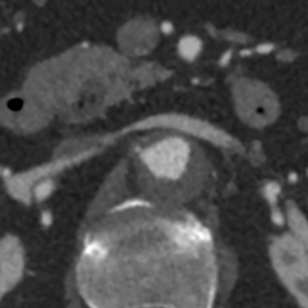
CT angiogram of the abdomen, axial slice.
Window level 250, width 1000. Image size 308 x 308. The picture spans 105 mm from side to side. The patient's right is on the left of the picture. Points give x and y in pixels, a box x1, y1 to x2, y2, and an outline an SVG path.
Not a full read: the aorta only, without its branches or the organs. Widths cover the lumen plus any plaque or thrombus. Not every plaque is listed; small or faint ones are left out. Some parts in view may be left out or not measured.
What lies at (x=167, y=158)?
Lumen of the abdominal aorta.
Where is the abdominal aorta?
Outline M161 132H181L191 136L205 150L209 160V180L205 189L191 203L181 207H161L150 202L137 189L133 179L135 150Z.
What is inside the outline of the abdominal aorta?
Lumen: (x=167, y=158), on the anterior side, 30% of the cross-section. Wall thickening: (x=157, y=138), on the right anterior side; (x=175, y=191), along the left posterior wall.
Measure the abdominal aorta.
Diameter about 26 mm.
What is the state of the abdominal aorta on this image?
Non-enhancing wall thickening beside a narrowed lumen.